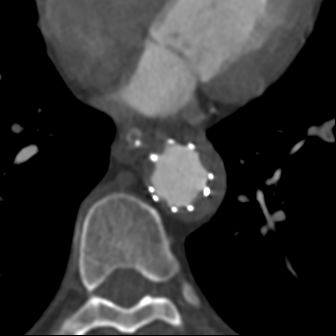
Axial CT angiogram image of the chest.
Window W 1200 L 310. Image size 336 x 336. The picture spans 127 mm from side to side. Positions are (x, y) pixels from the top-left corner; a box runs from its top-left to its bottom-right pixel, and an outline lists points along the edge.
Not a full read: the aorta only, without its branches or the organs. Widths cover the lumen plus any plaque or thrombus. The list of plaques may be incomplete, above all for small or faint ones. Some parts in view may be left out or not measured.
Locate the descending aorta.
Outline (167, 145) (206, 147) (222, 161) (225, 170) (224, 193) (211, 213) (199, 218) (183, 217) (159, 197) (150, 176) (158, 154).
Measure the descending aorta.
30 x 27 mm.
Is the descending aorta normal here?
Dissection, with two lumens.
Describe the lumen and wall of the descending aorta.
True lumen: outline (178, 145) (191, 152) (196, 150) (207, 170) (194, 202) (185, 202) (180, 207) (173, 202) (163, 201) (156, 192) (156, 186) (150, 182) (154, 165) (159, 164) (163, 149) (169, 146) (174, 150), on the right side, about 480 HU. False lumen: (205, 204), on the left posterior side, near 50 HU. Bright stent struts ring the lumen.